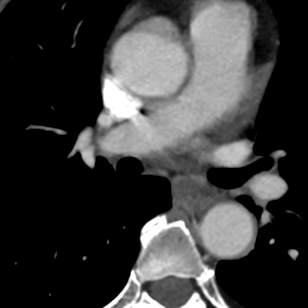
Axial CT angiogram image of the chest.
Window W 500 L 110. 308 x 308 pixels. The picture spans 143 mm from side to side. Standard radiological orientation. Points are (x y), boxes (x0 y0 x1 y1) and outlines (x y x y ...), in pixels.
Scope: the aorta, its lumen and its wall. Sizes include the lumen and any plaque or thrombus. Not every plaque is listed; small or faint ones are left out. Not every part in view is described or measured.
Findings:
Ascending aorta (113 19 190 96): slightly wide (borderline), with no dissection or stenosis, diameter about 35 mm.
Descending thoracic aorta (202 203 253 257): single lumen, without aneurysm or stenosis, 26 x 24 mm.
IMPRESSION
Borderline calibre of the ascending aorta.